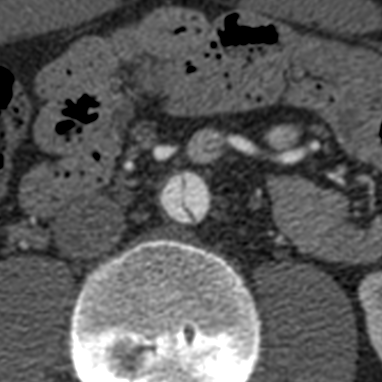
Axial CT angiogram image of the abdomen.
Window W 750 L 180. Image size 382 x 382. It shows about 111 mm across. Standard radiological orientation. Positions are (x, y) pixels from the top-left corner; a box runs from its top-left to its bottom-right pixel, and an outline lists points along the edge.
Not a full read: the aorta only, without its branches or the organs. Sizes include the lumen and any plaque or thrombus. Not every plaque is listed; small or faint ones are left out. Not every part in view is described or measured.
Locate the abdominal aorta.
Outline (183, 175) (194, 175) (206, 190) (206, 208) (198, 216) (176, 216) (166, 204) (166, 189).
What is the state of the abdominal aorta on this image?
Dissection, with two lumens.
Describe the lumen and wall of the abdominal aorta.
True lumen: (194, 197). False lumen: (175, 197), along the right wall, near 350 HU.
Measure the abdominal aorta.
Measuring 12 by 12 mm.